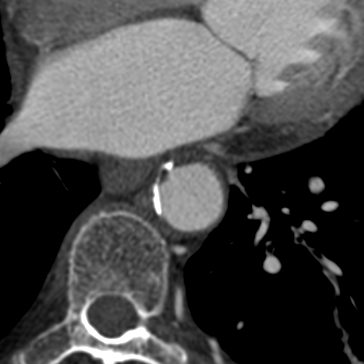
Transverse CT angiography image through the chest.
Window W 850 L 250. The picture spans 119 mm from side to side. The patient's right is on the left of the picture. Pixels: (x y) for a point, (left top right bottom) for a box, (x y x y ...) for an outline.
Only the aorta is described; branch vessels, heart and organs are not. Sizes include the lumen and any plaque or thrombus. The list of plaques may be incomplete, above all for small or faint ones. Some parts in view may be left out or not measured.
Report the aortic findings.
Descending aorta outline (162 164 203 164 220 181 222 212 212 224 205 229 181 231 153 212 149 204 149 185): single lumen, without aneurysm or stenosis, about 24 mm across. Calcified plaque: (157 204), on the right side; (169 165), along the right anterior wall.